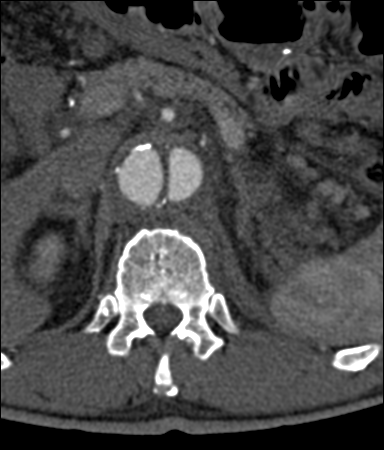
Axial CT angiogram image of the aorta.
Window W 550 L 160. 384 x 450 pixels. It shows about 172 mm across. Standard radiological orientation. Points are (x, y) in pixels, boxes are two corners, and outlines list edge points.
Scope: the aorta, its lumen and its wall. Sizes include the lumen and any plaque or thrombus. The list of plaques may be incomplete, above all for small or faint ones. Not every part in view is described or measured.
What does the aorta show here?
Aorta (114, 132)-(201, 213): dissected, with a true and a false lumen, about 37 mm across. True lumen: outline (174, 149) (184, 149) (194, 155) (201, 171) (200, 183) (190, 195) (179, 200) (170, 199) (170, 156), along the left wall. False lumen: outline (137, 144) (149, 144) (153, 147) (161, 170) (161, 188) (149, 204) (132, 200) (120, 188) (119, 169) (132, 147), on the right side, about 240 HU. Non-calcified plaque or thrombus: outline (149, 132) (164, 132) (179, 138) (185, 144) (185, 147) (175, 147) (170, 152) (168, 191) (161, 197) (158, 197) (162, 188) (161, 164) (151, 140) (143, 138) (140, 143) (134, 144) (128, 150) (128, 156) (123, 163) (118, 163) (122, 150) (134, 138), on the anterior side; outline (167, 199) (183, 200) (183, 203) (176, 209) (164, 213) (143, 211) (144, 206) (149, 205) (157, 209), on the posterior side.